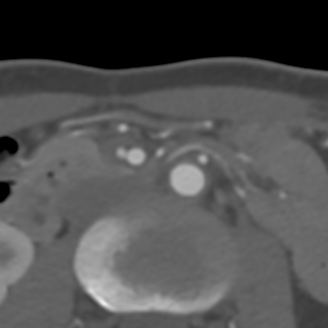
CT angiogram of the abdomen, axial slice.
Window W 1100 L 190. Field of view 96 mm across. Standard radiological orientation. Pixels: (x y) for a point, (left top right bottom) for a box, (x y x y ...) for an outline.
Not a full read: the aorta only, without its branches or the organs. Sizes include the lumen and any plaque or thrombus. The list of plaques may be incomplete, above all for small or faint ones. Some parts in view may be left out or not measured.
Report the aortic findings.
Abdominal aorta (172 165 203 194): not aneurysmal, dissected or narrowed, 10 x 9 mm.